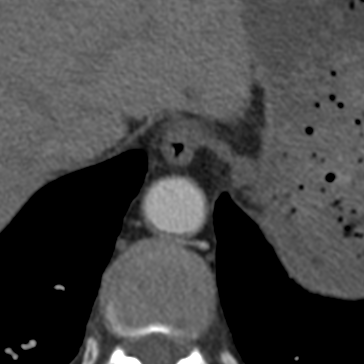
Axial CT angiography image of the chest.
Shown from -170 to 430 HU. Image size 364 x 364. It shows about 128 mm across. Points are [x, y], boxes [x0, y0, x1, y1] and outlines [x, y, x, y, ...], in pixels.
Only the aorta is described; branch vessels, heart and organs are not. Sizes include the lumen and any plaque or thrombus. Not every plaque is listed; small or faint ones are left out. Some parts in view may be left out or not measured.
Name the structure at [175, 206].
Lumen of the descending aorta.
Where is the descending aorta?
[147, 179, 201, 232].
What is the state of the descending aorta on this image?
Not aneurysmal, dissected or narrowed.
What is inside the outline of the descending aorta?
Lumen: about 210 HU.
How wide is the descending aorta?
20 x 19 mm.